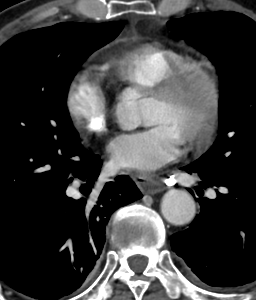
Transverse CT angiography image through the chest.
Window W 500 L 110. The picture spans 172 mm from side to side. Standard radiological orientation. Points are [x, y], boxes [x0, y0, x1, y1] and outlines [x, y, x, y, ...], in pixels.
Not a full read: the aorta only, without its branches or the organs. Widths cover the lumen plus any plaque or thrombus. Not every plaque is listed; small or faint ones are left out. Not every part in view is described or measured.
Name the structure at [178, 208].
Contrast-filled lumen of the descending aorta.
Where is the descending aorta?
[161, 189, 196, 224].
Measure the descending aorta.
Measuring 25 by 24 mm.
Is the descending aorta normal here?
No aneurysm, dissection or stenosis.
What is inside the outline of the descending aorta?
Contrast-filled lumen: near 220 HU.